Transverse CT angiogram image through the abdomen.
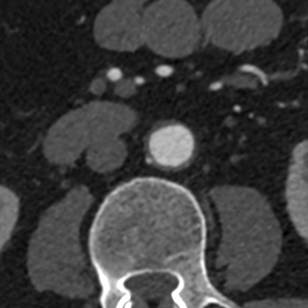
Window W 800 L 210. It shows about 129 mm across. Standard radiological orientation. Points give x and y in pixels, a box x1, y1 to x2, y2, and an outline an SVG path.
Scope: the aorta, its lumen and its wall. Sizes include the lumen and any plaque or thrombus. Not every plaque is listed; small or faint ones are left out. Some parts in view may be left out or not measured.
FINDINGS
Abdominal aorta outline M159 120L178 121L191 134V154L178 165L159 164L147 152V130Z: single lumen, without aneurysm or stenosis, diameter about 20 mm. Contrast-filled lumen: about 370 HU. Non-calcified plaque or thrombus: (x=160, y=124), on the right anterior side.
IMPRESSION
No aneurysm, dissection or stenosis here. Atherosclerosis, with non-calcified plaque or thrombus.